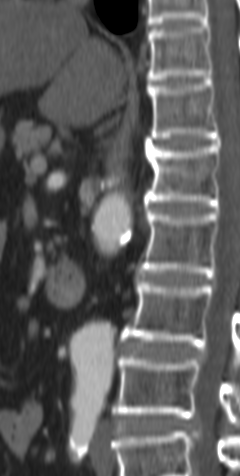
CT angiography of the abdomen, sagittal view.
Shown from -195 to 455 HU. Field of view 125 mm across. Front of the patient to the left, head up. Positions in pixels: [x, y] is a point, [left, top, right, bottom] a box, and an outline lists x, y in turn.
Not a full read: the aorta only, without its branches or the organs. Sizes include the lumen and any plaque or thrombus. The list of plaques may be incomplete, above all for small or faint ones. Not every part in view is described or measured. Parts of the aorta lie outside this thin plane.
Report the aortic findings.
[{"segment": "abdominal aorta", "location": "[94, 191, 132, 250]", "finding": "not aneurysmal, dissected or narrowed", "size": "greatest width here about 18 mm", "non-calcified plaque or thrombus": "outline [119, 191, 130, 193, 131, 201, 126, 202, 123, 196, 118, 194], about 60 HU", "wall calcification": "[126, 237]"},
{"segment": "abdominal aorta", "location": "[69, 323, 113, 428]", "finding": "single lumen, without aneurysm or stenosis", "size": "up to about 21 mm wide on this picture", "non-calcified plaque or thrombus": "[72, 415], about 70 HU"}]